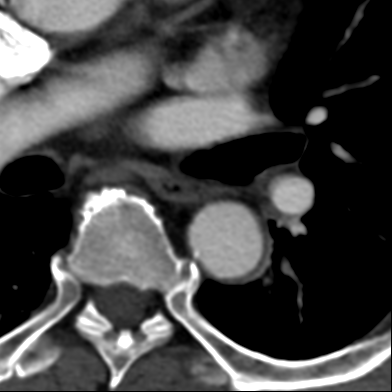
Transverse CT angiogram image through the chest.
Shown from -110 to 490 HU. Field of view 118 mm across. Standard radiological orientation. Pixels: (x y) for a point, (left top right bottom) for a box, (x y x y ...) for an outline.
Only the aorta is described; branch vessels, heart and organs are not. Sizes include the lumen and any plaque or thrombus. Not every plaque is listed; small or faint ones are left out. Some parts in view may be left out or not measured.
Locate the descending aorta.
(190 205 269 284).
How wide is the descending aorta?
26 x 23 mm.
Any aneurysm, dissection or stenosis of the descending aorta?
Single lumen, without aneurysm or stenosis.
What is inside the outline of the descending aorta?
Contrast-filled lumen: (227 240). Non-calcified wall material: (258 269), along the left posterior wall.